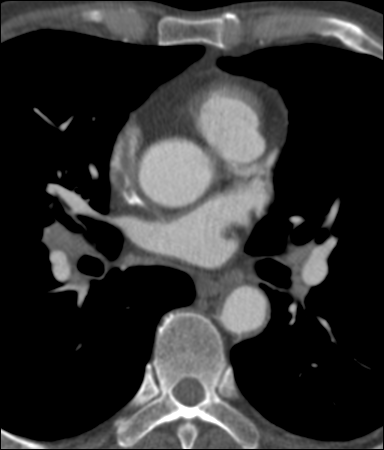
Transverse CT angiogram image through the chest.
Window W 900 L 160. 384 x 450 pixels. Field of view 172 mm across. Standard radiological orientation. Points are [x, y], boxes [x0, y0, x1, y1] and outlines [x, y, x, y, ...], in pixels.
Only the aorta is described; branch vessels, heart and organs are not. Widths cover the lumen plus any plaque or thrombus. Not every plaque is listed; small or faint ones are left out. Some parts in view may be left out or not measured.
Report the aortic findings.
[{"segment": "proximal ascending aorta", "location": "outline [169, 140, 193, 143, 209, 158, 212, 165, 212, 177, 207, 187, 191, 203, 180, 206, 167, 206, 154, 201, 140, 185, 140, 163, 147, 150, 155, 144]", "finding": "single lumen, without aneurysm or stenosis", "size": "33 x 30 mm", "contrast-filled lumen": "about 350 HU"},
{"segment": "descending aorta", "location": "outline [240, 287, 254, 288, 263, 296, 264, 317, 254, 329, 233, 332, 219, 318, 219, 300, 227, 291]", "finding": "no aneurysm, dissection or stenosis", "size": "diameter about 21 mm", "contrast-filled lumen": "about 340 HU"}]